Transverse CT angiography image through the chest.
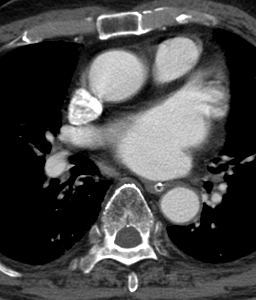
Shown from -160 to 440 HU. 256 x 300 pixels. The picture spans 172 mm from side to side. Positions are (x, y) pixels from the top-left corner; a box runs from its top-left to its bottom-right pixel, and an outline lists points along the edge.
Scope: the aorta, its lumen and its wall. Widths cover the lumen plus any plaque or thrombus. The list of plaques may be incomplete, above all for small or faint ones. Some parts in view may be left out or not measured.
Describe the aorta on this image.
[{"segment": "proximal ascending aorta", "location": "(88, 51)-(143, 102)", "finding": "borderline in width, below aneurysm size; no dissection or stenosis", "size": "diameter about 36 mm", "lumen": "near 310 HU"},
{"segment": "descending aorta", "location": "(160, 183)-(202, 225)", "finding": "no aneurysm, dissection or stenosis", "size": "measuring 29 by 29 mm", "lumen": "(180, 204)", "non-calcified wall material": "(186, 186), along the anterior wall"}]